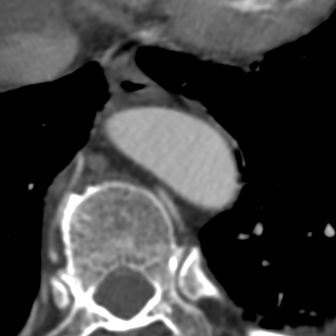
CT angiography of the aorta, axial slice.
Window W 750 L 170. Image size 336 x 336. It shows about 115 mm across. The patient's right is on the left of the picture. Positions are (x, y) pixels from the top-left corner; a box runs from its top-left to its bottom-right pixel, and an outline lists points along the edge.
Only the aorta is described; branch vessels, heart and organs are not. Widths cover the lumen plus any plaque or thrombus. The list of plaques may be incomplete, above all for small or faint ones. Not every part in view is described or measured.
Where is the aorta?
Outline (145, 108) (161, 108) (189, 116) (209, 126) (222, 140) (234, 169) (234, 187) (224, 203) (206, 205) (190, 199) (119, 146) (109, 130) (109, 123) (117, 114).
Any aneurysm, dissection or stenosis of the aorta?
Single lumen, without aneurysm or stenosis.
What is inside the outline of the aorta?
Lumen: near 300 HU.
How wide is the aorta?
Seen along its length, about 23 mm in width.